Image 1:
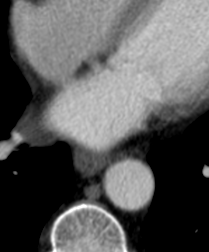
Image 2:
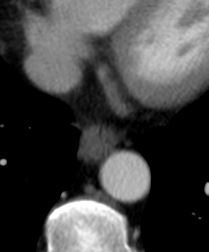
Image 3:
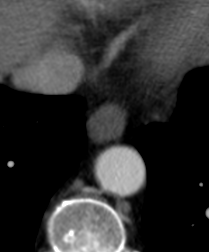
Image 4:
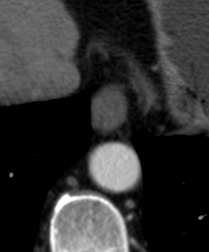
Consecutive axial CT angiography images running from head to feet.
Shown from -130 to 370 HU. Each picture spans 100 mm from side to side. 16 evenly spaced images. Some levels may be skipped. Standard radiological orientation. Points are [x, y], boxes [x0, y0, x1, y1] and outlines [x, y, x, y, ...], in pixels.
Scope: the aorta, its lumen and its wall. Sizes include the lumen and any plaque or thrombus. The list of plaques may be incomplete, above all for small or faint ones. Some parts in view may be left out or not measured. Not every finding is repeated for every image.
Image 1. Descending aorta [107, 162, 152, 208]: single lumen, without aneurysm or stenosis, about 22 mm across.
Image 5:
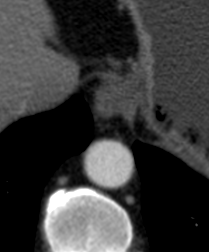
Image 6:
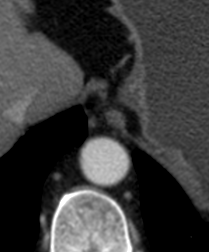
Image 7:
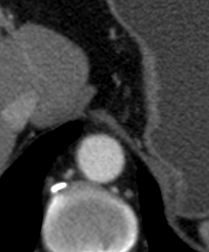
Image 5. Descending aorta [87, 141, 131, 185]: no aneurysm, dissection or stenosis, about 21 mm across.
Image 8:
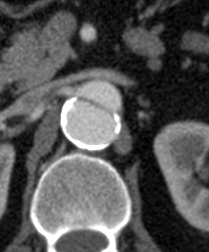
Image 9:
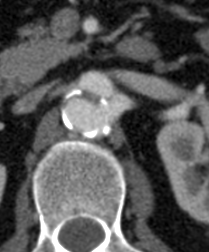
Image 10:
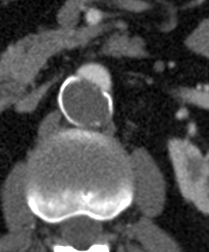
Image 8. Abdominal aorta [60, 81, 120, 149]: dissection, with two lumens, 33 x 29 mm. True lumen: [104, 94], along the left anterior wall. False lumen: [89, 124], on the posterior side, near 230 HU. Wall calcification: [63, 119], on the right posterior side.
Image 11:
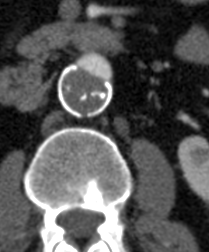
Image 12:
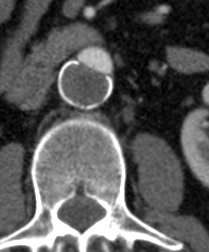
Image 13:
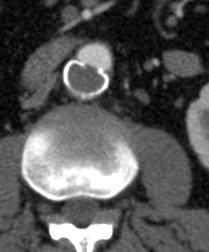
Image 13. Abdominal aorta [62, 45, 110, 97]: dissected segment, 27 x 22 mm. True lumen: [98, 55], on the left anterior side. Non-calcified wall material: [84, 80], on the right posterior side. Wall calcification: [66, 69], along the right wall; [105, 85], along the left posterior wall.
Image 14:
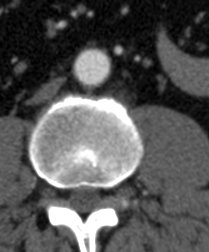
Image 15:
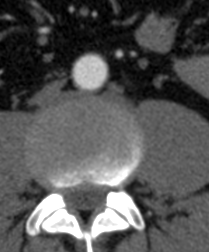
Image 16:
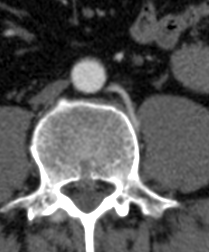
Image 14. Abdominal aorta [76, 50, 109, 83]: single lumen, without aneurysm or stenosis, 16 x 15 mm.
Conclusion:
Dissection of the abdominal aorta, seen from images 8 to 13, widest on image 8 (short axis about 29 mm). Aortic wall calcification.